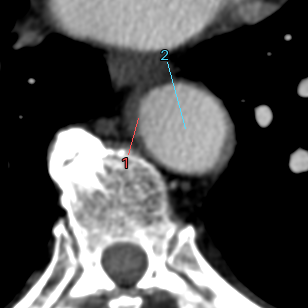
Axial CT angiogram image of the chest.
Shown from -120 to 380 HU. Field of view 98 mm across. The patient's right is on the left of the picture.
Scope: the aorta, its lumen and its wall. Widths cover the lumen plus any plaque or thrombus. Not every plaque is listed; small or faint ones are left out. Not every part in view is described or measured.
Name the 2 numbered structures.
1. Non-calcified plaque or thrombus in the descending thoracic aorta.
2. Contrast-filled lumen of the descending thoracic aorta.
No aneurysm, dissection or stenosis here. Non-calcified plaque or thrombus.